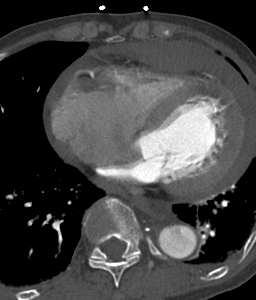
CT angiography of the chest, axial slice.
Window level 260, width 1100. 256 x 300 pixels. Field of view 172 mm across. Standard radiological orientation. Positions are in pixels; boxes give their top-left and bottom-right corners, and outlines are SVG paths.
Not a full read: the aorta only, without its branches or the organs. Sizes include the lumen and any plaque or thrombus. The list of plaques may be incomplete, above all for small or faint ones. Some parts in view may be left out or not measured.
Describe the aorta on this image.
Descending thoracic aorta: x1=158 y1=225 x2=196 y2=258
- finding: no aneurysm, dissection or stenosis
- size: 27 x 23 mm
- contrast-filled lumen: near 430 HU